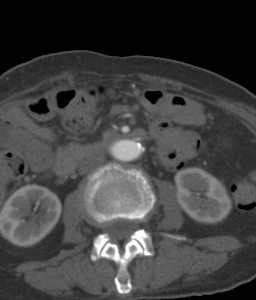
Transverse CT angiography image through the abdomen.
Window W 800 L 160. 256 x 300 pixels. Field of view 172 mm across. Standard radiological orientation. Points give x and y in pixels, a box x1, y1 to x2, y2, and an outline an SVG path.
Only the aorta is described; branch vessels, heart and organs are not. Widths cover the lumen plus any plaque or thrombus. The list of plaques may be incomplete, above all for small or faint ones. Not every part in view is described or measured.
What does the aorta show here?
Abdominal aorta outline M119 140H138L143 145V153L138 158L129 160L116 158L111 152V146Z: no aneurysm, dissection or stenosis, short axis about 14 mm (oblique cut). Patent lumen: near 340 HU. Calcified plaque: (x=139, y=145), along the left wall.